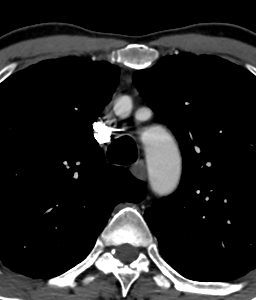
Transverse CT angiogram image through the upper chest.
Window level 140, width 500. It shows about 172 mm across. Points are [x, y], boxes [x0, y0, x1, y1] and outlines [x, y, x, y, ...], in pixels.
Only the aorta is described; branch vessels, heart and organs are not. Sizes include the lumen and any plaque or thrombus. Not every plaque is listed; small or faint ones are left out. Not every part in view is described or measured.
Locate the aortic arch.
[142, 127, 179, 192].
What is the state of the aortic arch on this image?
No aneurysm, dissection or stenosis.
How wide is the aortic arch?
Seen along its length, about 21 mm in width.
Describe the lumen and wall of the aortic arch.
Contrast-filled lumen: near 230 HU.